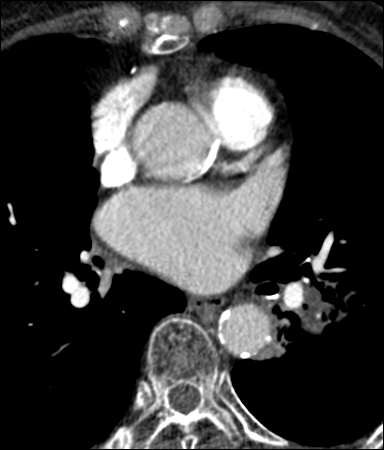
Transverse CT angiogram image through the chest.
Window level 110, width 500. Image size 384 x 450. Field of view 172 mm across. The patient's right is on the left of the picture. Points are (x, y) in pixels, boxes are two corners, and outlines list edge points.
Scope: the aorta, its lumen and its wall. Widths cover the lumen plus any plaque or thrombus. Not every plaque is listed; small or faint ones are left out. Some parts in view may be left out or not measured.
Aorta:
Proximal ascending aorta (134, 104)-(221, 180): slightly wide (borderline), with no dissection or stenosis, 39 x 34 mm. Calcified plaque: (209, 161), on the left posterior side.
Descending aorta (216, 302)-(275, 357): single lumen, without aneurysm or stenosis, measuring 27 by 24 mm. Lumen: outline (239, 306) (245, 306) (246, 309) (255, 307) (266, 315) (269, 329) (264, 331) (264, 344) (257, 350) (234, 353) (225, 345) (224, 322) (231, 321) (231, 309). Calcified plaque: (225, 315), along the right wall; (244, 355), along the posterior wall; (268, 338), along the left wall.
Impression:
Borderline calibre of the proximal ascending aorta. Atherosclerosis, with aortic wall calcification.